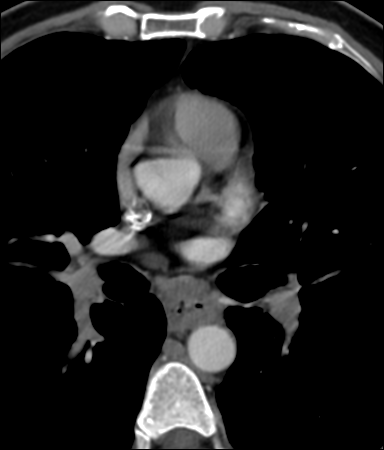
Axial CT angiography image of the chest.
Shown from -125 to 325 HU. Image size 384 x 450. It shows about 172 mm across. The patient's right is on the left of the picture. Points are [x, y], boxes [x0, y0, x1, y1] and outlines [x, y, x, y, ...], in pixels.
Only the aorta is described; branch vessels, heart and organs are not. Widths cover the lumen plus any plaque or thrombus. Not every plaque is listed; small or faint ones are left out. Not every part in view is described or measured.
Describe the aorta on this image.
Proximal ascending aorta: [137, 149, 198, 204]
- finding: no aneurysm, dissection or stenosis
- size: about 24 mm wide, cut at a slant
- lumen: about 180 HU
Descending thoracic aorta: [189, 327, 233, 369]
- finding: single lumen, without aneurysm or stenosis
- size: about 20 mm across
- lumen: about 180 HU